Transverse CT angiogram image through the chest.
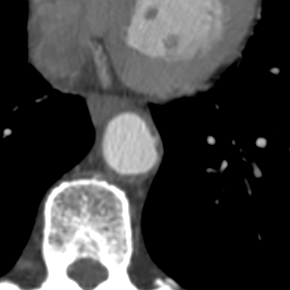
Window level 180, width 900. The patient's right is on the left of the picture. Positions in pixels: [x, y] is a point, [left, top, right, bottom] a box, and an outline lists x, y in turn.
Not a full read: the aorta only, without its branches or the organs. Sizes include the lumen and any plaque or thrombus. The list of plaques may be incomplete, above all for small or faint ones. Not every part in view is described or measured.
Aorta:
Descending thoracic aorta [103, 113, 155, 172]: single lumen, without aneurysm or stenosis. Patent lumen: about 410 HU.
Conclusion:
No aneurysm, dissection or stenosis here.